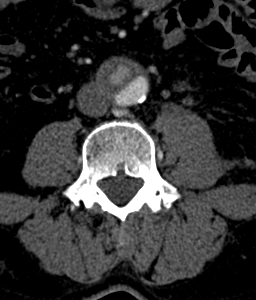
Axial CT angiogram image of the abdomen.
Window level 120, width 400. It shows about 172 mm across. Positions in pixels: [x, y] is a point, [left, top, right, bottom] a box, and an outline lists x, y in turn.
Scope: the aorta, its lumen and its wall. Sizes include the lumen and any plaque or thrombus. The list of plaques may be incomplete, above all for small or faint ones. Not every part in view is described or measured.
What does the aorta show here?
[{"segment": "abdominal aorta", "location": "[99, 60, 147, 105]", "finding": "dissection, with two lumens", "size": "measuring 35 by 30 mm", "true lumen": "outline [138, 76, 143, 76, 147, 81, 146, 93, 143, 93, 136, 102, 132, 104, 121, 105, 115, 103, 113, 95, 117, 94, 118, 91, 123, 89, 125, 85], along the left posterior wall", "false lumen": "outline [118, 66, 126, 67, 129, 70, 127, 72, 128, 75, 125, 73, 121, 82, 117, 84, 110, 81, 110, 76, 116, 73], on the right anterior side, near 110 HU", "non-calcified wall material": "outline [114, 60, 125, 60, 136, 64, 141, 69, 143, 75, 137, 75, 125, 84, 123, 88, 116, 93, 112, 93, 111, 95, 114, 99, 112, 101, 103, 94, 99, 85, 99, 75, 102, 68, 107, 63], along the right anterior wall", "calcified plaque": "[141, 100], along the left posterior wall"}]